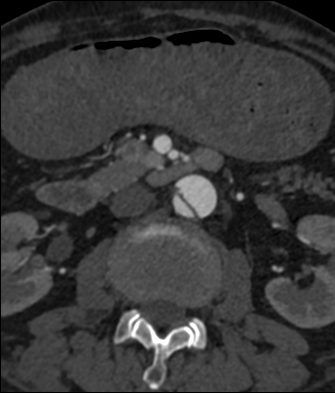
CT angiogram of the abdomen, axial slice.
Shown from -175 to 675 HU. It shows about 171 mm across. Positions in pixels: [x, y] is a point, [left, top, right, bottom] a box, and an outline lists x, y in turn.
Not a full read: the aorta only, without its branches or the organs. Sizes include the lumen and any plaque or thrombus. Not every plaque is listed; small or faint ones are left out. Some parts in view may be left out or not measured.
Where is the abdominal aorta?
[173, 176, 215, 216].
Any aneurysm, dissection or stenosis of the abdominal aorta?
Dissected, with a true and a false lumen.
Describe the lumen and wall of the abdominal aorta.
True lumen: outline [176, 194, 192, 211, 192, 216, 182, 215, 176, 210, 173, 203], along the right posterior wall. False lumen: outline [187, 176, 201, 176, 211, 183, 215, 191, 215, 205, 208, 214, 198, 215, 189, 202, 183, 198, 185, 193, 177, 186, 177, 182], about 380 HU.
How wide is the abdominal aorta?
About 22 mm across.